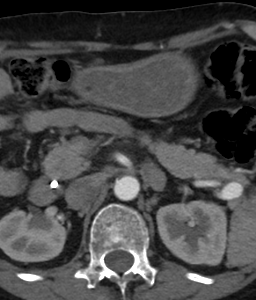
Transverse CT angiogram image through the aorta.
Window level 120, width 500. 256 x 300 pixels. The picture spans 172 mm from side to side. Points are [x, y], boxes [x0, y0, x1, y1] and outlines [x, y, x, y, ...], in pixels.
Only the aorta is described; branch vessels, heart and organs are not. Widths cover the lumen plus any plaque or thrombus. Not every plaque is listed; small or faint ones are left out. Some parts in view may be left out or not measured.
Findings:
Aorta outline [126, 176, 131, 176, 137, 181, 138, 190, 130, 199, 121, 199, 115, 193, 115, 181]: no aneurysm, dissection or stenosis, diameter about 16 mm. Contrast-filled lumen: about 260 HU.
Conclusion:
No aneurysm, dissection or stenosis here.